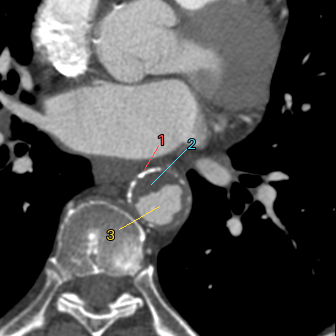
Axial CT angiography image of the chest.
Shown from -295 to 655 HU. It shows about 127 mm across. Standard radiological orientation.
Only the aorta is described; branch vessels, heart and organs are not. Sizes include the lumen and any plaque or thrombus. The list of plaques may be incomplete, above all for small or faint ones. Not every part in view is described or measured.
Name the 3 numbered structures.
1. Wall calcification in the descending aorta.
2. Wall thickening in the descending aorta.
3. Patent lumen of the descending aorta.
Non-enhancing wall thickening of the descending aorta. Calcified plaque.